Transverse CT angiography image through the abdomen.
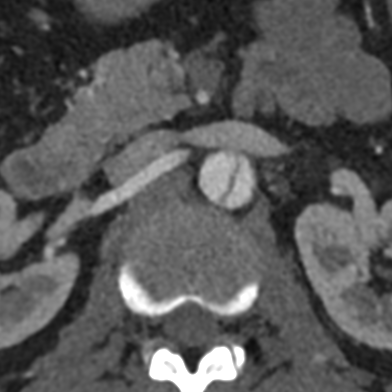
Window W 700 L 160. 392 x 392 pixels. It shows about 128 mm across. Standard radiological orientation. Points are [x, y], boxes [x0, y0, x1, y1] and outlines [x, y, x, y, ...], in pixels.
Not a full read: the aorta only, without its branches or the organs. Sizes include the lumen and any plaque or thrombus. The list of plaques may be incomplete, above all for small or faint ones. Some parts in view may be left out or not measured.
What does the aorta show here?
Abdominal aorta: outline [217, 154, 241, 156, 249, 164, 251, 193, 238, 206, 211, 200, 201, 185, 205, 162]
- finding: dissection, with two lumens
- size: diameter about 17 mm
- true lumen: [215, 174], along the right anterior wall, about 290 HU
- false lumen: [242, 189], on the left posterior side, near 290 HU